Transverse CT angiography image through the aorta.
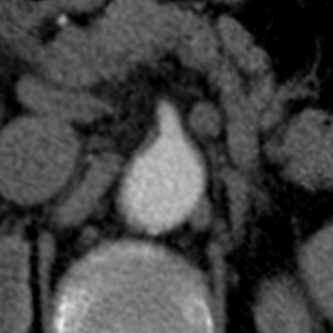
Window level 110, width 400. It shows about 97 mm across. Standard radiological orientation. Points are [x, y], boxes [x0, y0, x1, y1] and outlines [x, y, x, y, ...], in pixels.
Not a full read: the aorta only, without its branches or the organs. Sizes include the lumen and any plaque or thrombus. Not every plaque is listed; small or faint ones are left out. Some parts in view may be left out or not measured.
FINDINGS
Aorta outline [166, 132, 178, 132, 188, 144, 201, 169, 201, 191, 190, 209, 169, 227, 150, 227, 129, 213, 124, 190, 133, 165]: no aneurysm, dissection or stenosis, short axis about 21 mm (oblique cut). Contrast-filled lumen: about 180 HU.
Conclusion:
No aneurysm, dissection or stenosis here.